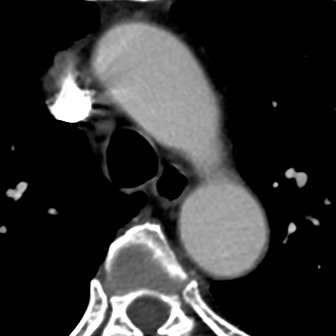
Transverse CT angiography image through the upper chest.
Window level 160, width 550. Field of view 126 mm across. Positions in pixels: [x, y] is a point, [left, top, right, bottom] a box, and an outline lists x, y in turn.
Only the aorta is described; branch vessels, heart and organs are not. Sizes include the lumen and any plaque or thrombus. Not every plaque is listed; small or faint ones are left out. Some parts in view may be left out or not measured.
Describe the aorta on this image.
Aortic arch [95, 24, 213, 162]: single lumen, without aneurysm or stenosis, cut lengthwise, about 31 mm wide.
Descending aorta [182, 184, 265, 274]: wider than usual, short axis about 31 mm (oblique cut).